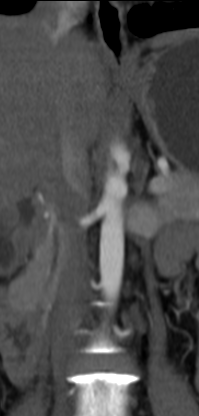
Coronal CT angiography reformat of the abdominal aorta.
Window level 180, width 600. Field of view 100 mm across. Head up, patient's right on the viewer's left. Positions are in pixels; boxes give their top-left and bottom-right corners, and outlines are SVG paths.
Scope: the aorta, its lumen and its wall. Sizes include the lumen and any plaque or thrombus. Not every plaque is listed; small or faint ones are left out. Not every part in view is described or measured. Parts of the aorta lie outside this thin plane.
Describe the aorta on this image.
Abdominal aorta x1=98 y1=175 x2=125 y2=296: normal, greatest width here about 12 mm.